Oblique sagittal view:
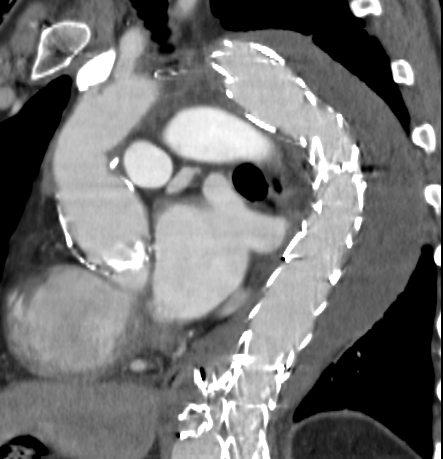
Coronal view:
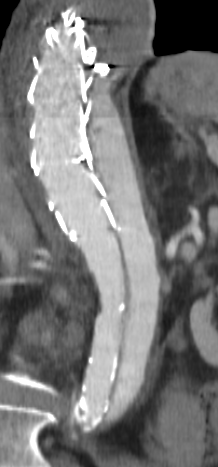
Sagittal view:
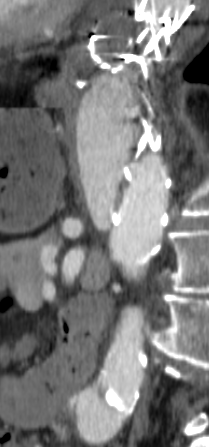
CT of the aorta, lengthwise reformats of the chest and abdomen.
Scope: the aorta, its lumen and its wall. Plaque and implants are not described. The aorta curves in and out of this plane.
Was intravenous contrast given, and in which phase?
This is an arterial-phase CT angiogram.
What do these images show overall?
Diagnosis for the scan as a whole: aortic aneurysm.